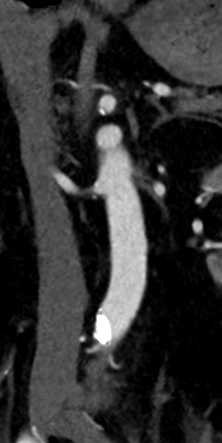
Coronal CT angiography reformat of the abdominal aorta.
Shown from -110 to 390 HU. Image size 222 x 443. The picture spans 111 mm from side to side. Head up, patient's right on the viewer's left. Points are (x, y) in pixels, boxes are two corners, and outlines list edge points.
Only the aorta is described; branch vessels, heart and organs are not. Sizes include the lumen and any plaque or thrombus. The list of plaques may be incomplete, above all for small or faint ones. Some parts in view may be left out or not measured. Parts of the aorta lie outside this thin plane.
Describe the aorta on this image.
Abdominal aorta (95, 127)-(146, 338): no aneurysm, dissection or stenosis, only partly in this plane. Wall calcification: (101, 319).